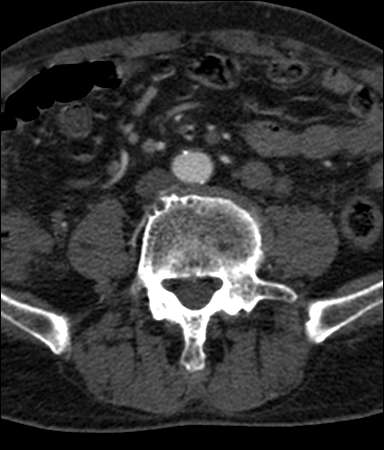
Axial CT angiography image of the abdomen.
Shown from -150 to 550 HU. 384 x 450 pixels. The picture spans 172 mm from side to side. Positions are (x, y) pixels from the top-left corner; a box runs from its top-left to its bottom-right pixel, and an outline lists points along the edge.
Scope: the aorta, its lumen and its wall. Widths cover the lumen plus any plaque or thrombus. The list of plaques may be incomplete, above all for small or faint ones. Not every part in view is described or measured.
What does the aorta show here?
Abdominal aorta outline (184, 149) (200, 150) (209, 158) (210, 173) (202, 183) (182, 182) (174, 176) (173, 160): not aneurysmal, dissected or narrowed, 18 x 16 mm. Lumen: (193, 167). Wall calcification: (185, 152), along the anterior wall.